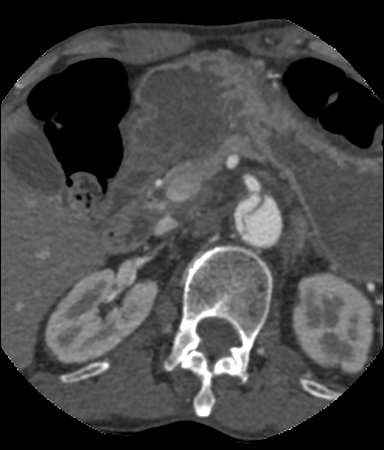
Transverse CT angiogram image through the aorta.
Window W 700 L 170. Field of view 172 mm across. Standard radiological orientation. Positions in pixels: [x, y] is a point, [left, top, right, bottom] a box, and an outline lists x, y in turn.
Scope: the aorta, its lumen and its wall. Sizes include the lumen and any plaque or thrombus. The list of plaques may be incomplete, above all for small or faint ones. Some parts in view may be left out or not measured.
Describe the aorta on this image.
Aorta: [236, 197, 279, 245]
- finding: dissection, with two lumens
- size: short axis about 20 mm (oblique cut)
- true lumen: outline [250, 197, 257, 197, 258, 200, 247, 216, 241, 219, 242, 230, 239, 230, 236, 210], on the right anterior side, about 330 HU
- false lumen: outline [266, 200, 272, 201, 278, 210, 279, 233, 270, 245, 254, 245, 243, 237, 246, 233, 243, 226, 246, 225, 245, 220, 248, 216], on the left posterior side, about 330 HU